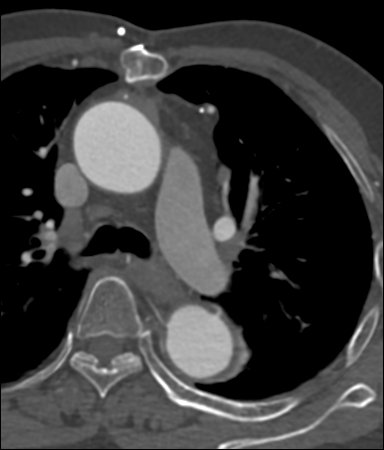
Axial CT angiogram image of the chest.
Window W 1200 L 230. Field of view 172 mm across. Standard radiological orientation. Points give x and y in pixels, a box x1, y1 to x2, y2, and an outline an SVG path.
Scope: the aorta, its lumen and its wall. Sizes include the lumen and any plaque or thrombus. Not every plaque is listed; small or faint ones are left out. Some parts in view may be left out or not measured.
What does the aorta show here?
Ascending aorta: x1=75 y1=102 x2=161 y2=191
- finding: mild dilatation
- size: 42 x 37 mm
Descending thoracic aorta: x1=167 y1=306 x2=231 y2=377
- finding: no aneurysm, dissection or stenosis
- size: short axis about 28 mm (oblique cut)
- patent lumen: about 460 HU